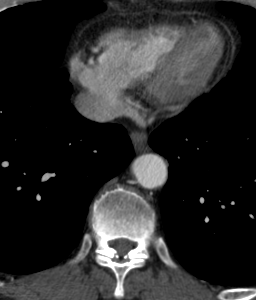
Transverse CT angiography image through the chest.
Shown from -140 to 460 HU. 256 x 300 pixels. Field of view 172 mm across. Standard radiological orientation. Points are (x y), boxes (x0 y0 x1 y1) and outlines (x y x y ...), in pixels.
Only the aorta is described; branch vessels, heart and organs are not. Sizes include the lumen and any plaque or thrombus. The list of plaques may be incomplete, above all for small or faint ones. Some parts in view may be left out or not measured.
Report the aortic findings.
Descending thoracic aorta outline (147 154 158 156 165 165 166 175 164 181 160 185 153 187 143 186 137 180 133 171 135 160): not aneurysmal, dissected or narrowed, 24 x 22 mm. Contrast-filled lumen: about 280 HU.